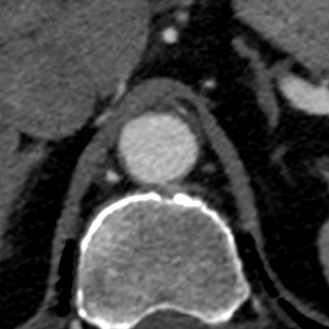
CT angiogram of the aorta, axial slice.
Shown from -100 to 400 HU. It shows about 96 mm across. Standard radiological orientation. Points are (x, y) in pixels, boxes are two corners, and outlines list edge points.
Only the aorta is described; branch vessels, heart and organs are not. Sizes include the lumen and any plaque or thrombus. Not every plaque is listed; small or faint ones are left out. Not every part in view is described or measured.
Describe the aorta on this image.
Aorta: outline (157, 107) (187, 110) (203, 126) (203, 145) (194, 163) (170, 185) (140, 182) (119, 152) (121, 129) (131, 119)
- finding: not aneurysmal, dissected or narrowed
- size: measuring 25 by 22 mm
- non-calcified wall material: outline (157, 107) (191, 112) (203, 126) (203, 145) (197, 146) (193, 131) (180, 118) (156, 113), on the left anterior side